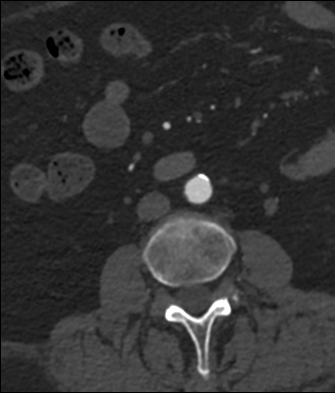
Transverse CT angiography image through the abdomen.
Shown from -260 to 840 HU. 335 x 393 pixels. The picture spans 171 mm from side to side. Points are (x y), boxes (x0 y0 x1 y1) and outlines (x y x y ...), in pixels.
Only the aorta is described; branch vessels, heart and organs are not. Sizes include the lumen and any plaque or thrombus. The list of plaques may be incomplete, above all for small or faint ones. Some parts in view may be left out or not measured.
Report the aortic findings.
Abdominal aorta: (185 174 211 203)
- finding: no aneurysm, dissection or stenosis
- size: 16 x 14 mm
- lumen: outline (195 178 211 186 211 194 206 201 194 202 185 194 187 182)
- wall calcification: (202 176), on the anterior side